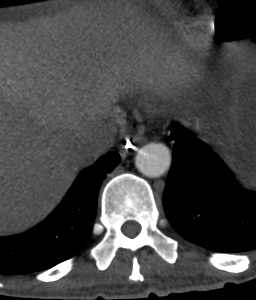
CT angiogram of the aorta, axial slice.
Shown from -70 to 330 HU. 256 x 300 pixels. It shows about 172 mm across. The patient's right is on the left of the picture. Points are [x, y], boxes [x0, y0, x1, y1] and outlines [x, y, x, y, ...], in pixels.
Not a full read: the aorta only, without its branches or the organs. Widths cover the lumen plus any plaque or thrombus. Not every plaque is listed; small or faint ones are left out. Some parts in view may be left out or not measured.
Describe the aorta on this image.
Aorta: [136, 144, 169, 176]
- finding: not aneurysmal, dissected or narrowed
- size: diameter about 22 mm